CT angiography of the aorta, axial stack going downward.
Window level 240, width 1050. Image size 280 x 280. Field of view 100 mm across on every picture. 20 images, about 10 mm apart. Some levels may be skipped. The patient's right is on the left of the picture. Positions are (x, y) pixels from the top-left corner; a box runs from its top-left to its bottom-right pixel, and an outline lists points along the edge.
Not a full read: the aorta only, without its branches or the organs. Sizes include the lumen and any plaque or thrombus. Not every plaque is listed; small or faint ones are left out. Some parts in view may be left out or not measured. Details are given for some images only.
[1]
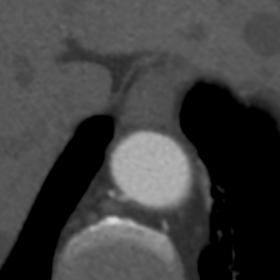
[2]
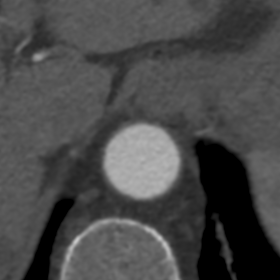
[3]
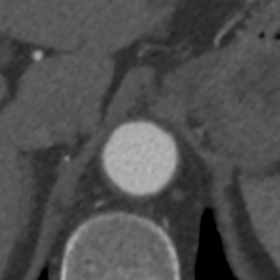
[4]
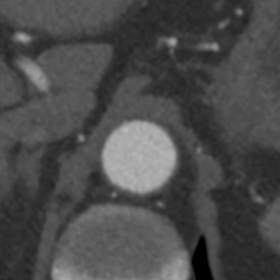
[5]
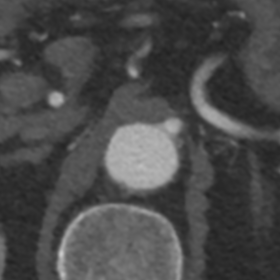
Image 1. Aorta outline (135, 132) (157, 132) (168, 136) (186, 155) (190, 178) (186, 193) (176, 203) (163, 207) (146, 205) (127, 197) (116, 182) (112, 174) (112, 153): not aneurysmal, dissected or narrowed, measuring 30 by 26 mm.
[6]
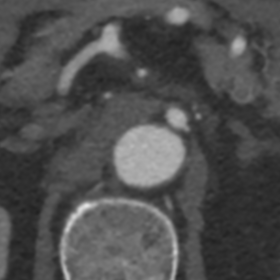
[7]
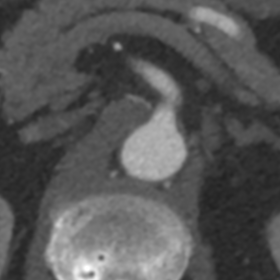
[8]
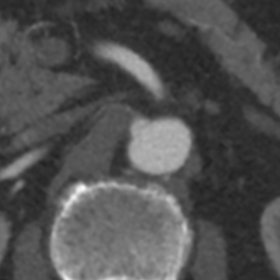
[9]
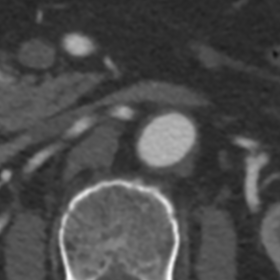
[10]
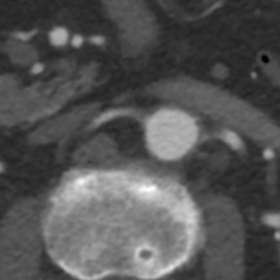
Image 7. Aorta outline (152, 117) (170, 119) (184, 144) (184, 159) (180, 167) (158, 180) (131, 175) (121, 161) (125, 140): single lumen, without aneurysm or stenosis, measuring 24 by 21 mm.
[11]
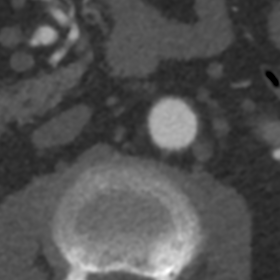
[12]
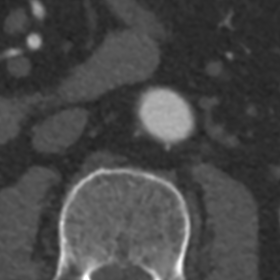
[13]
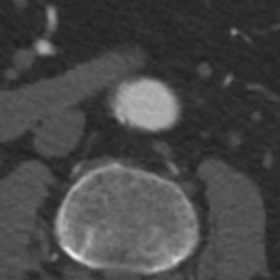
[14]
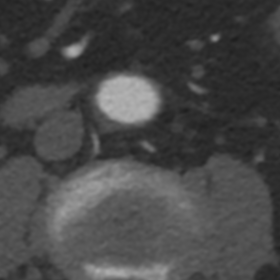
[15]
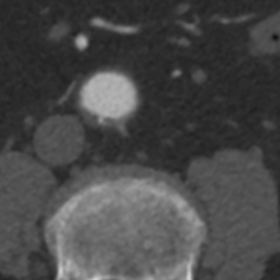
Image 12. Abdominal aorta outline (156, 89) (174, 93) (188, 107) (190, 129) (184, 137) (165, 141) (151, 133) (144, 124) (140, 116) (142, 99): no aneurysm, dissection or stenosis, short axis about 16 mm (oblique cut).
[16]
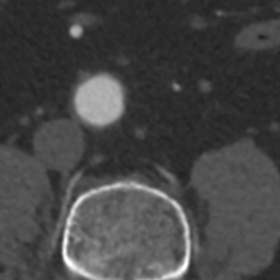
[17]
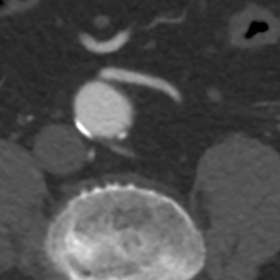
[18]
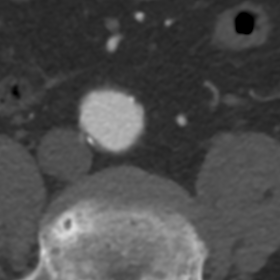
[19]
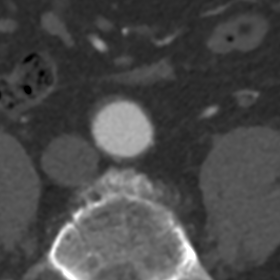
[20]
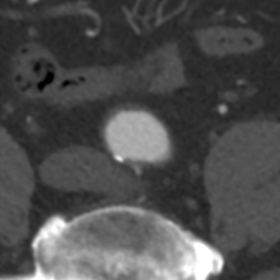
Image 17. Abdominal aorta outline (91, 82) (103, 82) (126, 99) (130, 121) (122, 137) (101, 135) (90, 139) (78, 129) (74, 101) (80, 90): not aneurysmal, dissected or narrowed, diameter about 21 mm. Calcified plaque: (80, 126), on the right posterior side.
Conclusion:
No aneurysm, dissection or stenosis on these images. Atherosclerosis, with calcified and non-calcified wall material.